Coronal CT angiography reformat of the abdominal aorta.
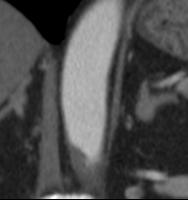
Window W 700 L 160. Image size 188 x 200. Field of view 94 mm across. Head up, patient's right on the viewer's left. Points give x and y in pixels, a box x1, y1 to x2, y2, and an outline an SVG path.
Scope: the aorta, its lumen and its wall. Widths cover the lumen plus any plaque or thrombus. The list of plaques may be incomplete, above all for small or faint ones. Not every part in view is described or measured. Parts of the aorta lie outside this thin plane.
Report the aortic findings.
Aorta from the descending thoracic part to the abdominal part x1=63 y1=0 x2=118 y2=175: not aneurysmal, dissected or narrowed, up to about 21 mm wide on this picture. Non-calcified plaque or thrombus: (x=84, y=165).